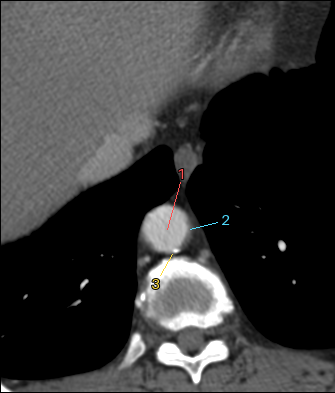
Axial CT angiography image of the chest.
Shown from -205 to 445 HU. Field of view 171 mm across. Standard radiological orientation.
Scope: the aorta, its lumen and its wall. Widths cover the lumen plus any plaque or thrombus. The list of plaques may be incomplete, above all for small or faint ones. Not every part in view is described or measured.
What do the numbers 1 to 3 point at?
1. Lumen of the descending thoracic aorta.
2. Non-calcified plaque or thrombus in the descending thoracic aorta.
3. Calcified plaque in the descending thoracic aorta.
No aneurysm, dissection or stenosis here. Calcified plaque and non-calcified plaque or thrombus.